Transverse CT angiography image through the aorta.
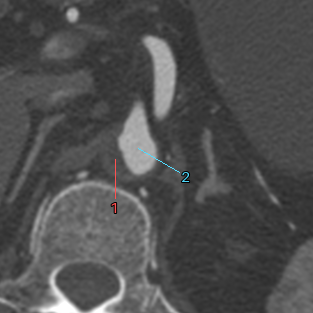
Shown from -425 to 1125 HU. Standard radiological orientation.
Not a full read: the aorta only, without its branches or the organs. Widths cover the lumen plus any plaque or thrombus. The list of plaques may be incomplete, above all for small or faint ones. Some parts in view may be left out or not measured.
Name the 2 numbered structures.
1. Wall thickening in the aorta.
2. Contrast-filled lumen of the aorta.
Non-enhancing wall thickening of the aorta.